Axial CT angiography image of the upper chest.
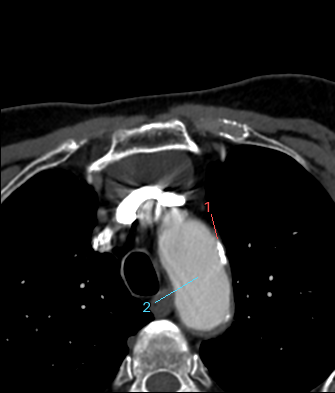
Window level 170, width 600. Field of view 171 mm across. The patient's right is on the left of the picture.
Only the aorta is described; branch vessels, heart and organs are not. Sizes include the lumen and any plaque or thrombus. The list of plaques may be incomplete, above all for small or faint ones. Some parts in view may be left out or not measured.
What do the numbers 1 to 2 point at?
1. Wall calcification in the aortic arch.
2. Lumen of the aortic arch.
No aneurysm, dissection or stenosis here. Atherosclerosis, with aortic wall calcification.